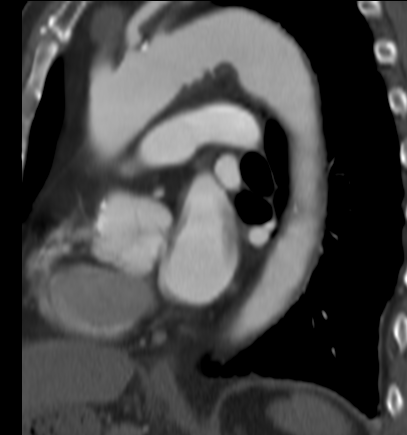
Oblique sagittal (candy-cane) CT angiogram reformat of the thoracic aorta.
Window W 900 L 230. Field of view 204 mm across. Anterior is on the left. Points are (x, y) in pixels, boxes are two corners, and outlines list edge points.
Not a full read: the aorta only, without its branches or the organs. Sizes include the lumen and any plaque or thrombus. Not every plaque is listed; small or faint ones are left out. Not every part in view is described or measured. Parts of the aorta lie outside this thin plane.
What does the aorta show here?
Proximal ascending aorta (94, 193)-(170, 226): single lumen, without aneurysm or stenosis, cut off-center by this plane.
Aorta from the ascending part to the descending thoracic part (90, 10)-(326, 334): wider than usual in the descending part, greatest width here about 32 mm. Non-calcified plaque or thrombus: (258, 280); (291, 213); (317, 204).